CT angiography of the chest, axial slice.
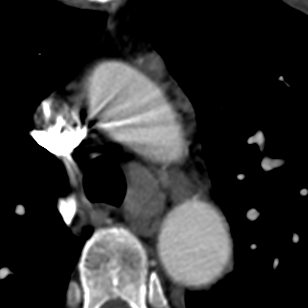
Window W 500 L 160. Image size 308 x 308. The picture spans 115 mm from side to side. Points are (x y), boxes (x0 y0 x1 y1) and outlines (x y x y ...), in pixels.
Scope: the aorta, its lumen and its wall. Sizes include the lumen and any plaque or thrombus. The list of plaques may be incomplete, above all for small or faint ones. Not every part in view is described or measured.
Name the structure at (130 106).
Lumen of the ascending aorta.
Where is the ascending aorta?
Outline (107 62 131 68 151 82 163 96 176 98 188 125 188 147 185 151 167 163 159 163 150 154 125 140 118 140 98 124 91 111 89 86 94 72).
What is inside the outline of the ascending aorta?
Lumen: about 240 HU.
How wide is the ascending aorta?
Cut lengthwise, about 24 mm wide.
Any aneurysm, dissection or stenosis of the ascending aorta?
Not aneurysmal, dissected or narrowed.
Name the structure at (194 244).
Lumen of the descending thoracic aorta.
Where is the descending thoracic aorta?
Outline (190 200 210 204 221 215 228 231 228 255 224 264 210 280 198 284 177 280 163 262 159 246 164 222).
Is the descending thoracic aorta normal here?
No aneurysm, dissection or stenosis.
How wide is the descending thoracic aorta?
About 26 mm wide, cut at a slant.
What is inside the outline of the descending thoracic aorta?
Lumen: about 250 HU.